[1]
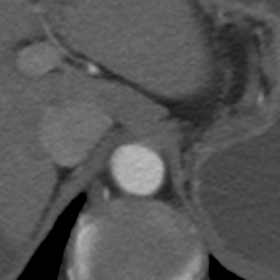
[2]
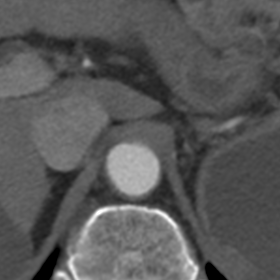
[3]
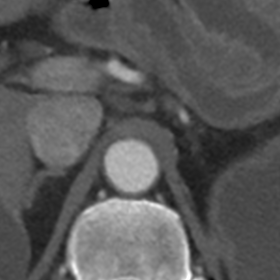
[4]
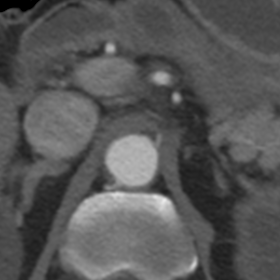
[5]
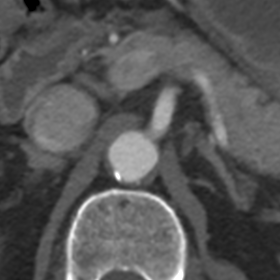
Consecutive axial CT angiography images running from head to feet.
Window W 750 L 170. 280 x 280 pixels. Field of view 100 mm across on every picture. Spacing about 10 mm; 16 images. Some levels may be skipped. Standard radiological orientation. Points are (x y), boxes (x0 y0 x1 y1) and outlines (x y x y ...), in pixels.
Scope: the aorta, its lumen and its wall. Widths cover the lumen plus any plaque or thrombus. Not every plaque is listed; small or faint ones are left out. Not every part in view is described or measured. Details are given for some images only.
Image 3. Aorta outline (118 141 139 141 154 154 158 175 146 189 122 191 106 173 106 151): not aneurysmal, dissected or narrowed, 20 x 18 mm.
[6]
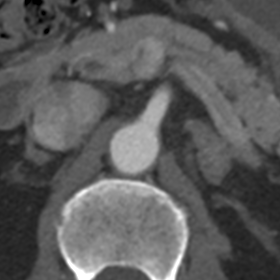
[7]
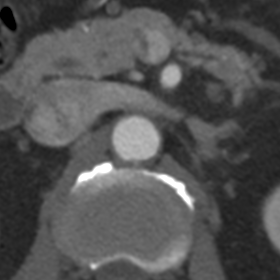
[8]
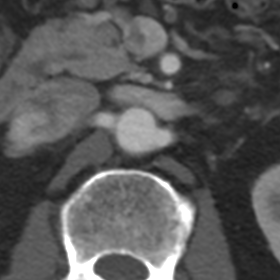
Image 7. Abdominal aorta outline (129 117 146 118 158 132 158 147 146 159 126 161 114 147 114 128 122 118): single lumen, without aneurysm or stenosis, diameter about 16 mm.
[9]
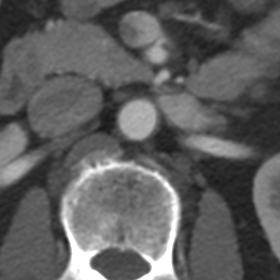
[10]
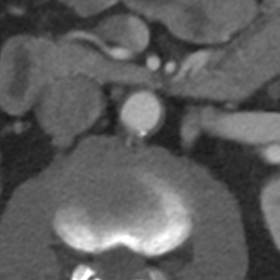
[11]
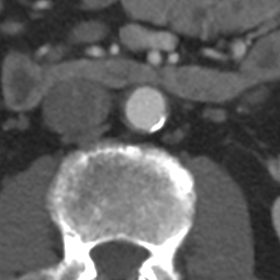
Image 11. Abdominal aorta outline (137 88 153 88 162 95 165 121 155 131 144 132 127 125 125 104): single lumen, without aneurysm or stenosis, 17 x 14 mm. Wall calcification: (158 125), along the left posterior wall.
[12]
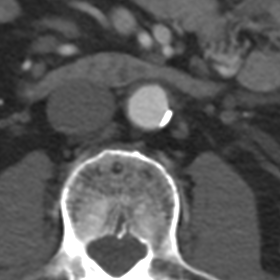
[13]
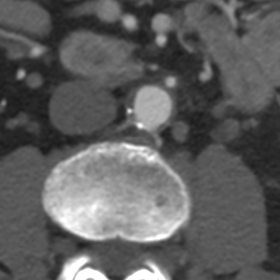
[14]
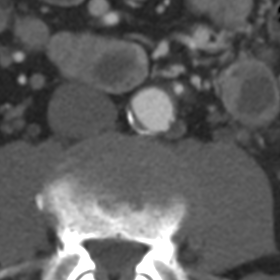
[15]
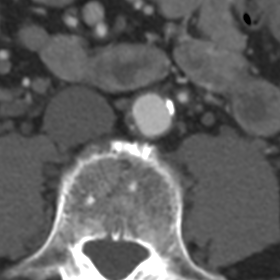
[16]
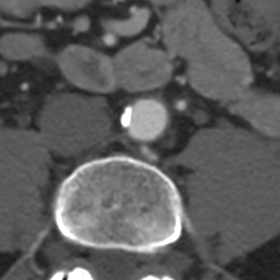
Image 15. Abdominal aorta outline (144 94 165 96 175 104 175 117 160 134 144 134 132 124 132 106): single lumen, without aneurysm or stenosis, measuring 16 by 15 mm. Wall calcification: (169 104), on the left side.
Impression:
No aneurysm, dissection or stenosis on these images. Atherosclerosis, with aortic wall calcification.